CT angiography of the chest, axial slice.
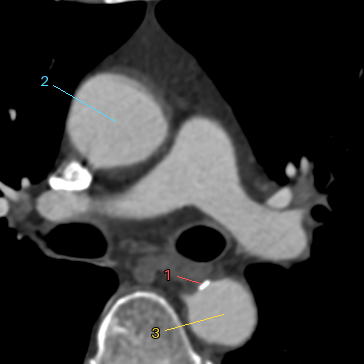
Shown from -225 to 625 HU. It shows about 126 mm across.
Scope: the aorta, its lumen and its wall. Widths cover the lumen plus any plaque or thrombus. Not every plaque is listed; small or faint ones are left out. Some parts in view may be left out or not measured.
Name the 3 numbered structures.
1. Wall calcification in the descending thoracic aorta.
2. Contrast-filled lumen of the ascending aorta.
3. Contrast-filled lumen of the descending thoracic aorta.
No aneurysm, dissection or stenosis here. Atherosclerosis, with calcified plaque.